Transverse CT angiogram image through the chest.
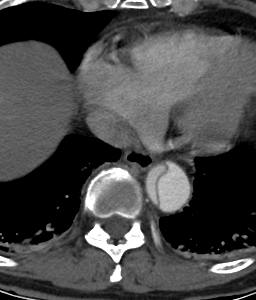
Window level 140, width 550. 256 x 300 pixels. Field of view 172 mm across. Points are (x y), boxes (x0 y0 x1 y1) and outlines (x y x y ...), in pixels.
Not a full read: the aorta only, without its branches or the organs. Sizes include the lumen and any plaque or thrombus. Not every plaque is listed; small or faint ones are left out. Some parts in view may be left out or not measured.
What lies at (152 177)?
True lumen of the descending aorta.
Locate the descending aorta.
Outline (166 162 175 164 184 173 189 186 186 200 174 210 163 210 152 200 147 191 148 174 153 168).
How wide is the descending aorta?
Short axis about 28 mm (oblique cut).
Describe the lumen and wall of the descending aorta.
True lumen: outline (160 165 164 167 164 171 157 176 154 183 156 196 155 203 147 191 147 178 150 171), along the right wall. False lumen: outline (168 162 175 164 184 173 189 186 186 200 174 210 163 210 160 207 158 194 158 181 159 178 167 172 169 168), along the left wall, near 250 HU.
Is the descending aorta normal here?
Dissection.